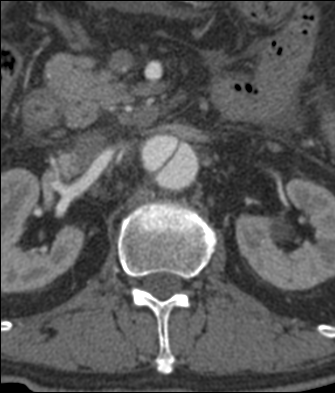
CT angiogram of the aorta, axial slice.
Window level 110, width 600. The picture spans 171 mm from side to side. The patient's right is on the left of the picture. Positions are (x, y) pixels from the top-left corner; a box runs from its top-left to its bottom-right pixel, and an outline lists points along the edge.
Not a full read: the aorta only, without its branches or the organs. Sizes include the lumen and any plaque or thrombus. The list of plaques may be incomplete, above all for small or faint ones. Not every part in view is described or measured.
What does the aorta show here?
Aorta (141, 134)-(198, 189): dissected, with a true and a false lumen, short axis about 25 mm (oblique cut). True lumen: outline (160, 134) (176, 136) (180, 143) (173, 155) (169, 156) (157, 171) (149, 172) (141, 157) (141, 147) (149, 138), on the right anterior side, about 250 HU. False lumen: outline (182, 141) (193, 150) (197, 157) (197, 172) (193, 180) (181, 189) (164, 188) (155, 180) (155, 173) (174, 155), on the left posterior side, about 230 HU.